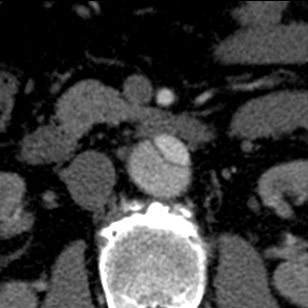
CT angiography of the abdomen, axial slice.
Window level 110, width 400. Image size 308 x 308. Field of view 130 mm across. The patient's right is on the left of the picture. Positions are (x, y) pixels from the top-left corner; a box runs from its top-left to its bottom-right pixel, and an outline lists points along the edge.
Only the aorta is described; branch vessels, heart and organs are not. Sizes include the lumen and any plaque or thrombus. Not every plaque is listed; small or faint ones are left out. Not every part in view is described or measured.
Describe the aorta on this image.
Abdominal aorta (129, 134)-(188, 196): dissected, with a true and a false lumen, diameter about 26 mm. True lumen: outline (159, 134) (172, 135) (187, 148) (186, 166) (164, 158) (154, 142) (154, 136), along the left anterior wall. False lumen: outline (145, 140) (158, 151) (164, 162) (184, 165) (188, 169) (188, 182) (174, 196) (154, 196) (130, 175) (130, 156), on the right posterior side, about 150 HU.